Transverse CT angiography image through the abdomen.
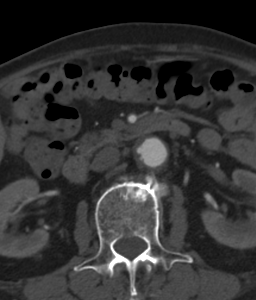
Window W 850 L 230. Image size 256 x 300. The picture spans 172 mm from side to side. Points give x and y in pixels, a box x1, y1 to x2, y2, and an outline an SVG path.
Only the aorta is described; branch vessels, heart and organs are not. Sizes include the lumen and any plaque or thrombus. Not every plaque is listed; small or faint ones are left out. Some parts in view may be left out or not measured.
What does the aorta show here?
Abdominal aorta: x1=134 y1=136 x2=168 y2=174
- finding: no aneurysm, dissection or stenosis
- size: diameter about 25 mm
- lumen: outline M152 138L157 139L163 145L166 153L162 162L154 166L145 163L144 159L141 157L142 153L137 151L146 140Z
- non-calcified plaque or thrombus: (x=150, y=170), along the right posterior wall, about 30 HU